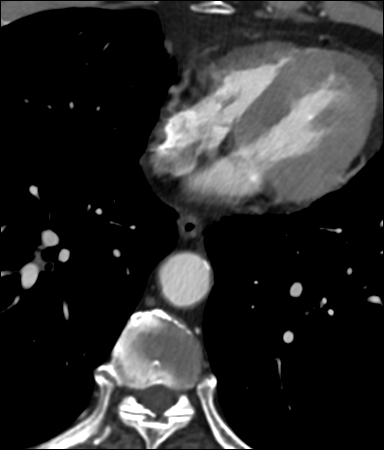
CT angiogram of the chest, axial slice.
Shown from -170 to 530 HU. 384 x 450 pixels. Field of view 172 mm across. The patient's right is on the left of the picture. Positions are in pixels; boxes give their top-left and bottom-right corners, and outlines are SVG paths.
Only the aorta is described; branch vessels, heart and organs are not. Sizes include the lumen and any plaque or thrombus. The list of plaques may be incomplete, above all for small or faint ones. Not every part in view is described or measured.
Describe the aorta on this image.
[{"segment": "descending thoracic aorta", "location": "x1=161 y1=254 x2=209 y2=305", "finding": "not aneurysmal, dissected or narrowed", "size": "about 23 mm across", "wall calcification": "(x=206, y=266), along the left anterior wall"}]